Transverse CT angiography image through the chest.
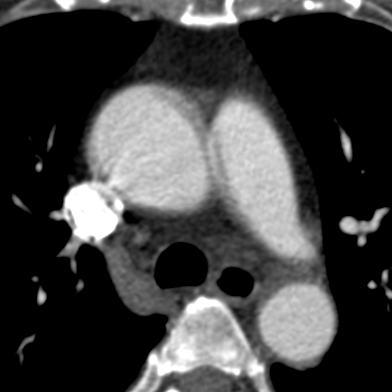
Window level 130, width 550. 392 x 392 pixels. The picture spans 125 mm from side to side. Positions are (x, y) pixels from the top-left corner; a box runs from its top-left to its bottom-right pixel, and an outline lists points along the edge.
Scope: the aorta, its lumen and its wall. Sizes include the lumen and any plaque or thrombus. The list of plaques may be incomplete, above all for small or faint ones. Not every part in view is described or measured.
Aorta:
Ascending aorta (94, 88)-(208, 207): no aneurysm, dissection or stenosis, about 34 mm wide, cut at a slant.
Descending aorta (259, 273)-(332, 360): not aneurysmal, dissected or narrowed, short axis about 24 mm (oblique cut). Non-calcified plaque or thrombus: outline (285, 273) (302, 273) (313, 279) (313, 283) (287, 284) (260, 306) (259, 298) (266, 285), along the anterior wall.
Conclusion:
No aneurysm, dissection or stenosis here. Atherosclerosis, with non-calcified plaque or thrombus.